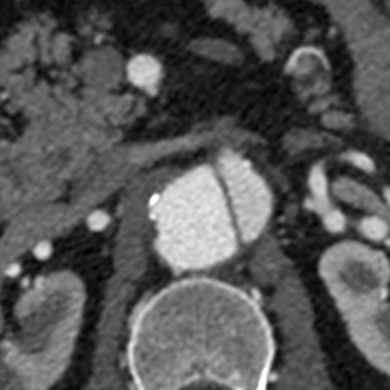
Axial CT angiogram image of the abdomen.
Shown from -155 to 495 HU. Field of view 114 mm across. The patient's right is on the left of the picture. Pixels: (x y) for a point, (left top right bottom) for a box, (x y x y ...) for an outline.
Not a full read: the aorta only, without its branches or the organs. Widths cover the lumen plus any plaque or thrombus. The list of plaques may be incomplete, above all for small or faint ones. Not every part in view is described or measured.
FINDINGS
Abdominal aorta (149 149 272 270): dissected, with a true and a false lumen, 39 x 29 mm. True lumen: outline (223 149 240 152 244 161 265 179 272 193 272 212 265 230 255 240 239 242 238 250 228 260 213 265 212 261 234 237 225 198 227 188 215 165), along the left wall. False lumen: outline (204 163 217 168 233 237 207 267 179 270 167 265 153 248 160 228 156 214 160 191 175 176), along the right wall, about 380 HU.
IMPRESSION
Dissection of the abdominal aorta.